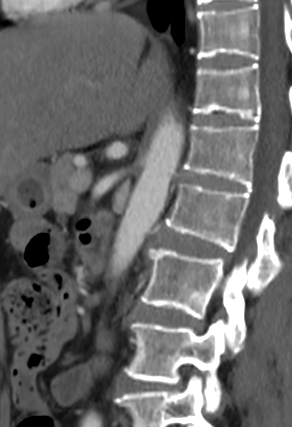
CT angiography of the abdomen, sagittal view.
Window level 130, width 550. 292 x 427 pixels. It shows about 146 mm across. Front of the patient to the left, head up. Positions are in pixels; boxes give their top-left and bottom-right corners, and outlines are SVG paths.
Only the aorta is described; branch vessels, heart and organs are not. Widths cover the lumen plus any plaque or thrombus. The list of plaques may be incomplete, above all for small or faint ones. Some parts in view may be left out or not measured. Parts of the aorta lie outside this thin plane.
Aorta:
Abdominal aorta outline M175 102H181L185 107V118L184 143L174 187L150 232L135 247L129 259L119 261L117 258L119 235L127 214L126 210L130 206L140 180L144 150L153 141Z: single lumen, without aneurysm or stenosis, only partly in this plane. Non-calcified plaque or thrombus: outline M175 102H181L185 107L184 118L177 109L173 108Z, about 10 HU.
IMPRESSION
No aneurysm, dissection or stenosis here. Atherosclerosis, with non-calcified plaque or thrombus.